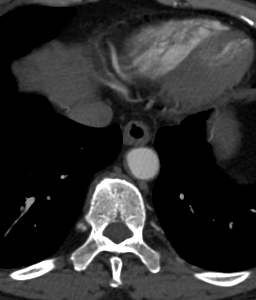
CT angiogram of the chest, axial slice.
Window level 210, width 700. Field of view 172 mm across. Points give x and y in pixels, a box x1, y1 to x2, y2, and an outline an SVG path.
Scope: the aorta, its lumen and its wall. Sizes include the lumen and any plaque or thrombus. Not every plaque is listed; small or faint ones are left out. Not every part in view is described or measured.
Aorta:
Descending aorta outline M138 148L150 149L157 158V169L151 177H136L128 165L127 155L133 149Z: normal, diameter about 21 mm. Patent lumen: near 300 HU.
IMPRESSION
Normal aorta here.